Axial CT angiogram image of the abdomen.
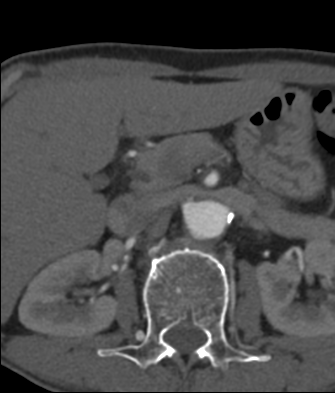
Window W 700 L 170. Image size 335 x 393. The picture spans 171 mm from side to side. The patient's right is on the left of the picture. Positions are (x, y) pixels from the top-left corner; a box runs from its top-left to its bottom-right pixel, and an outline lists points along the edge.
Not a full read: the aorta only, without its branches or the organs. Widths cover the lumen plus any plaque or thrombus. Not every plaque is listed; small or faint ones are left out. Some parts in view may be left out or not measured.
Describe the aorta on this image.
Abdominal aorta: (185, 200)-(233, 243)
- finding: single lumen, without aneurysm or stenosis
- size: measuring 25 by 21 mm
- lumen: about 300 HU
- non-calcified wall material: (203, 240), along the right posterior wall, near 80 HU
- calcified plaque: (230, 217), on the left side